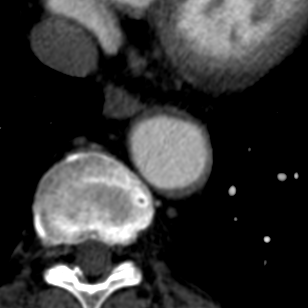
CT angiography of the chest, axial slice.
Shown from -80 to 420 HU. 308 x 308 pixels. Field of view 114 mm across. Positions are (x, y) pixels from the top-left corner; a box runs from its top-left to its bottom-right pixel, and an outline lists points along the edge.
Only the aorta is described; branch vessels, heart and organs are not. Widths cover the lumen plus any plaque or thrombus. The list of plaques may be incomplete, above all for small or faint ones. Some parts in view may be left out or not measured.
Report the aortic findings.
Descending aorta (131, 117)-(206, 187): no aneurysm, dissection or stenosis, about 28 mm across.